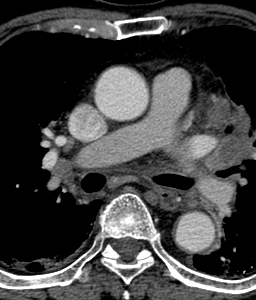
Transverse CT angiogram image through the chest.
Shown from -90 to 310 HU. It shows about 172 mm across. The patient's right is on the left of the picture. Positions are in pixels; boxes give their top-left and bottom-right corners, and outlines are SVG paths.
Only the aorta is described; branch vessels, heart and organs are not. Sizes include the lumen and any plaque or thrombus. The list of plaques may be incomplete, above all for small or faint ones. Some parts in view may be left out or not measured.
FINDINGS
Ascending aorta x1=95 y1=67 x2=148 y2=117: single lumen, without dissection or stenosis; this cut does not show the true width, about 33 mm wide, cut at a slant.
Descending aorta x1=175 y1=213 x2=222 y2=252: not aneurysmal, dissected or narrowed, about 30 mm across. Lumen: outline M188 213H201L208 216L210 221L214 224L213 228L215 230L213 241L209 246L194 252L184 248L175 240L179 221Z, near 190 HU. Non-calcified wall material: outline M210 214L215 216L221 223L222 239L219 245L217 243L215 244L217 246L215 249L208 252H201V250L209 247L214 241V235L217 230L214 228L215 224L209 217Z, on the left side.
Conclusion:
No dissection or stenosis here. Non-calcified plaque or thrombus.